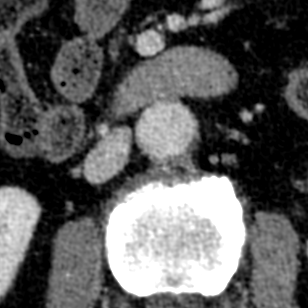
Axial CT image of the abdomen.
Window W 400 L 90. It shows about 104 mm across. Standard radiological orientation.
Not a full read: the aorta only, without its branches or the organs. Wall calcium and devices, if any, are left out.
The image passes through the abdominal aorta.
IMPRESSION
This is a venous-phase CT. Attenuation in the aorta is near 180 HU. No significant aortic disease.